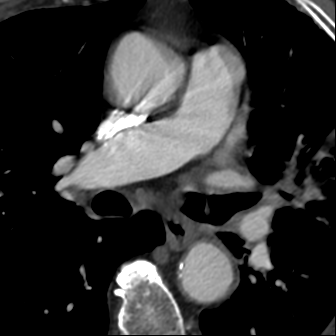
Transverse CT angiogram image through the chest.
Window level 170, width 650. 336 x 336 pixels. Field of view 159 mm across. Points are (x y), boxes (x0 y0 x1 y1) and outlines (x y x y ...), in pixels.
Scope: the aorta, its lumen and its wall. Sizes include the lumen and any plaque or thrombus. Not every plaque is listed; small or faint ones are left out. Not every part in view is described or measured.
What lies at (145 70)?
Contrast-filled lumen of the ascending aorta.
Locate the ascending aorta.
Outline (130 35 154 35 163 38 174 49 175 56 182 65 180 79 168 99 152 107 145 115 140 115 121 100 113 76 113 65 118 48).
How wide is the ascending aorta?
Short axis about 32 mm (oblique cut).
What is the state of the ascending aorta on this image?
Single lumen, without dissection or stenosis; this cut does not show the true width.
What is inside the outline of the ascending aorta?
Contrast-filled lumen: about 270 HU.
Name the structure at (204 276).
Contrast-filled lumen of the descending aorta.
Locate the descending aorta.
Outline (200 240 215 240 225 244 235 254 239 264 239 278 235 288 222 300 200 302 190 298 183 292 175 276 175 263 183 250).
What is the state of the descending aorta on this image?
Single lumen, without aneurysm or stenosis.
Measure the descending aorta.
About 30 mm across.
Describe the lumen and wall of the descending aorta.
Contrast-filled lumen: outline (199 244 216 248 218 250 216 254 222 254 226 258 222 266 229 265 229 283 210 300 200 300 191 295 183 285 182 269 185 267 185 261 192 249), about 270 HU. Non-calcified plaque or thrombus: (184 255), on the right anterior side; (233 262), on the left side. Wall calcification: (180 266), on the right side.